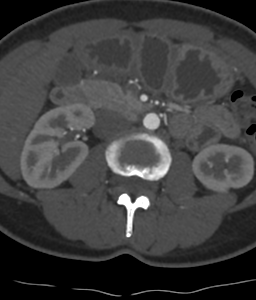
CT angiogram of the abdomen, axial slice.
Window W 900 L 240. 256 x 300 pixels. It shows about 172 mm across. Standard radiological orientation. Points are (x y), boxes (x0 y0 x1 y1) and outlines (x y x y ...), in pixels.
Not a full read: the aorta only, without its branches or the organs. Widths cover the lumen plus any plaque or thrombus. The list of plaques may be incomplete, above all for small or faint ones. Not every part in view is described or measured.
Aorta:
Abdominal aorta outline (149 114 154 114 158 119 158 124 154 128 149 128 144 124 144 119): normal, about 10 mm across. Patent lumen: near 440 HU.
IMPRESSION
Normal aorta here.